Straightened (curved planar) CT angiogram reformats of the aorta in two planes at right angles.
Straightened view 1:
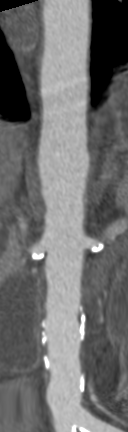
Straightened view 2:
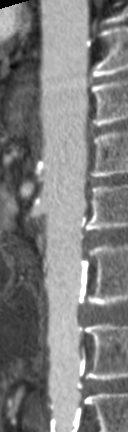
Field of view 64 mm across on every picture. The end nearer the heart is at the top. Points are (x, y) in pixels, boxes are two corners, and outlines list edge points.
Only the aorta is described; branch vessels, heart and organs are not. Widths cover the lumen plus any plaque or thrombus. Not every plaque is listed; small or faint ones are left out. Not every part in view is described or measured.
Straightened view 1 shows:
Aorta from the descending thoracic part to the abdominal part: outline (39, 0) (88, 3) (84, 117) (92, 125) (84, 129) (93, 142) (85, 148) (89, 175) (81, 229) (94, 245) (82, 270) (83, 408) (104, 423) (86, 431) (51, 431) (44, 399)
- finding: not aneurysmal, dissected or narrowed
- size: greatest width here about 24 mm
- non-calcified plaque or thrombus: (41, 21), near 70 HU
- wall calcification: (40, 256); (44, 339); (47, 363); (81, 329); (82, 387); (84, 431)
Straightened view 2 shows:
Aorta from the descending thoracic part to the abdominal part: outline (38, 0) (88, 0) (89, 11) (83, 188) (88, 194) (88, 213) (81, 239) (89, 266) (79, 317) (86, 372) (82, 374) (83, 407) (77, 431) (50, 431) (49, 390) (43, 388) (49, 384) (41, 284) (46, 215) (38, 216) (35, 208) (43, 189) (37, 165) (45, 142)
- finding: no aneurysm, dissection or stenosis
- size: greatest width here about 25 mm
- non-calcified plaque or thrombus: (40, 40)
- wall calcification: (52, 424); (76, 423); (84, 277)
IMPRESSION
No aneurysm, dissection or stenosis here. Atherosclerosis, with calcified plaque and non-calcified plaque or thrombus.